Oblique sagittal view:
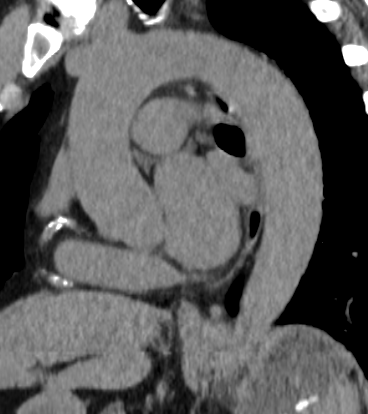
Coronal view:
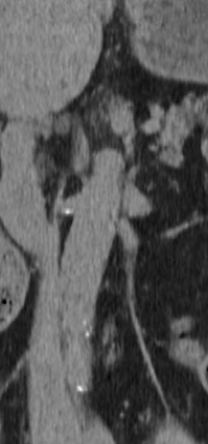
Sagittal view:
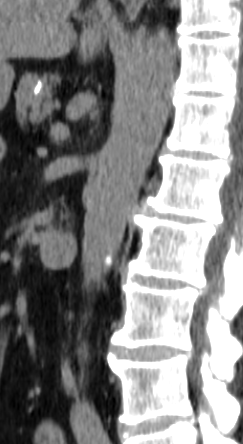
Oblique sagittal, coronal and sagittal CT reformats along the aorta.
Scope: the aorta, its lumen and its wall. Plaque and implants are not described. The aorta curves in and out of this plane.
IMPRESSION
Non-contrast CT. Attenuation in the aorta is near 50 HU. No significant aortic disease.